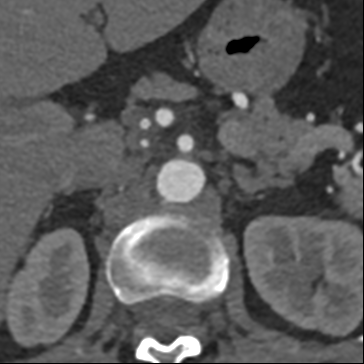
CT angiography of the abdomen, axial slice.
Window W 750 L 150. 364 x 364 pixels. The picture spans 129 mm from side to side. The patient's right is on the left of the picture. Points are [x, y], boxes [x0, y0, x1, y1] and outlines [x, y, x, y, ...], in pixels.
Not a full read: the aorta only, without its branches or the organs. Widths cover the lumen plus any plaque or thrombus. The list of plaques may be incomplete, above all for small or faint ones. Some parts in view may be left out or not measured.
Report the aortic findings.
Abdominal aorta [159, 161, 203, 201]: no aneurysm, dissection or stenosis, measuring 16 by 15 mm. Contrast-filled lumen: about 310 HU.